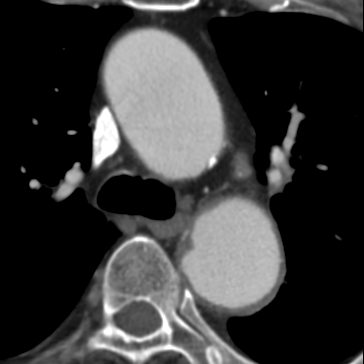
Axial CT angiography image of the chest.
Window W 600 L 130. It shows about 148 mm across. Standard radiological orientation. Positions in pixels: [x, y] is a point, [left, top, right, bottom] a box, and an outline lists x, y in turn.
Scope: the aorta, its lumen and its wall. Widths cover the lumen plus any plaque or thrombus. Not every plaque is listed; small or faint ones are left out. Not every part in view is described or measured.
Findings:
Ascending aorta [105, 30, 223, 178]: mildly dilated, about 41 mm wide, cut at a slant. Calcified plaque: [212, 160], along the left posterior wall.
Descending aorta [181, 200, 284, 314]: aneurysmal dilatation, about 44 mm across. Patent lumen: near 250 HU. Non-calcified plaque or thrombus: outline [190, 234, 193, 248, 184, 255, 184, 243], on the right side; outline [281, 253, 284, 255, 284, 271, 277, 290, 263, 305, 247, 313, 224, 314, 212, 311, 201, 305, 184, 283, 185, 273, 193, 289, 208, 301, 224, 307, 247, 306, 261, 299, 275, 285, 278, 265, 282, 261], on the posterior side.
Conclusion:
Mild dilatation of the ascending aorta. Aneurysm of the descending aorta. Calcified and non-calcified wall material.